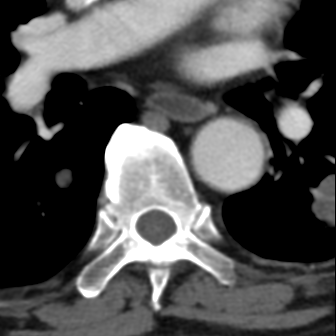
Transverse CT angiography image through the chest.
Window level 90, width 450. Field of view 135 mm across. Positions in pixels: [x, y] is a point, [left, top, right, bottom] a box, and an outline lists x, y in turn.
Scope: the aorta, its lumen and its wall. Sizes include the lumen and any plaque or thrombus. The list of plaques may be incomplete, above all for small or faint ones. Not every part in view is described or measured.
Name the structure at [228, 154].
Patent lumen of the descending aorta.
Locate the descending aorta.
Outline [226, 117, 247, 120, 258, 132, 261, 144, 260, 171, 245, 186, 234, 190, 226, 190, 206, 180, 194, 161, 195, 141, 199, 134, 212, 122].
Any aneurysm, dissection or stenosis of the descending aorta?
Single lumen, without aneurysm or stenosis.
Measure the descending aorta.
Measuring 29 by 27 mm.
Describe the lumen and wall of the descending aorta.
Patent lumen: near 190 HU.